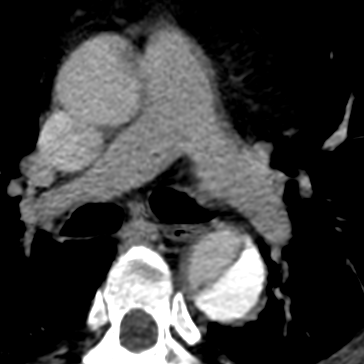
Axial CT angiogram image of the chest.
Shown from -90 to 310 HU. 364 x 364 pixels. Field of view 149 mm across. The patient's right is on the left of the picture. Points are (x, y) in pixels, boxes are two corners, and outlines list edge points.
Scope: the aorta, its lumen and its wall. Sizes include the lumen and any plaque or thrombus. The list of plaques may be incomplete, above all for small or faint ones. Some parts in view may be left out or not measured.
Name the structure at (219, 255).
True lumen of the descending aorta.
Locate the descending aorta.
Outline (214, 229) (226, 229) (237, 235) (246, 235) (264, 266) (264, 296) (261, 303) (242, 318) (229, 321) (211, 319) (196, 306) (181, 275) (181, 259) (186, 247) (198, 235).
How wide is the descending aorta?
39 x 33 mm.
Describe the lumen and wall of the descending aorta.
True lumen: outline (223, 230) (241, 237) (233, 252) (235, 256) (231, 262) (221, 267) (224, 270) (218, 277) (201, 280) (193, 286) (190, 266) (195, 246) (201, 240) (210, 240) (210, 233), on the right anterior side. False lumen: outline (244, 235) (251, 240) (264, 266) (261, 291) (256, 303) (242, 318) (229, 321) (211, 319) (196, 306) (193, 297) (209, 283) (213, 283) (239, 258) (245, 247) (242, 240), along the left posterior wall, near 290 HU. Non-calcified plaque or thrombus: (186, 263), along the right anterior wall, near 60 HU.
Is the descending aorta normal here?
Dissection.